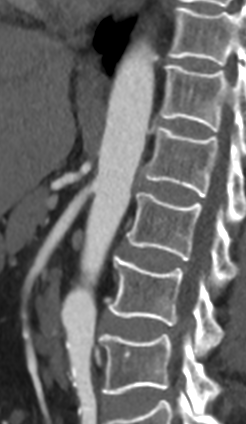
CT angiogram of the abdomen, sagittal view.
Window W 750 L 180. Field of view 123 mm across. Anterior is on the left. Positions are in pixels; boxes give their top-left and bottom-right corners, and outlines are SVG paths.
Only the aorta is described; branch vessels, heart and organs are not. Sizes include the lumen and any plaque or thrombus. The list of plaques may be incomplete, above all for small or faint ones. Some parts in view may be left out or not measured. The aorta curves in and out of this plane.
Findings:
Aorta from the diaphragm to the abdominal part outline M140 48H147L154 56L150 63L153 86L143 149L131 182L130 197L107 246L100 269L93 283H86L83 279L85 276L83 252L88 219L96 195L92 182L99 172L100 155L98 153L107 123L110 96L124 60Z: no aneurysm, dissection or stenosis, up to about 21 mm wide on this picture.
Abdominal aorta outline M77 287H89L95 307L93 345L89 359L90 381L69 379L71 362L66 351L67 332L62 323L61 311L65 299Z: no aneurysm, dissection or stenosis, up to about 17 mm wide on this picture. Wall calcification: (x=68, y=345).
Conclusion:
No aneurysm, dissection or stenosis here. Atherosclerosis, with calcified plaque.